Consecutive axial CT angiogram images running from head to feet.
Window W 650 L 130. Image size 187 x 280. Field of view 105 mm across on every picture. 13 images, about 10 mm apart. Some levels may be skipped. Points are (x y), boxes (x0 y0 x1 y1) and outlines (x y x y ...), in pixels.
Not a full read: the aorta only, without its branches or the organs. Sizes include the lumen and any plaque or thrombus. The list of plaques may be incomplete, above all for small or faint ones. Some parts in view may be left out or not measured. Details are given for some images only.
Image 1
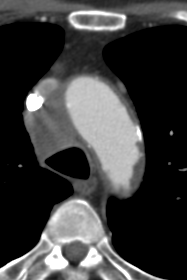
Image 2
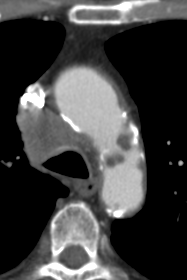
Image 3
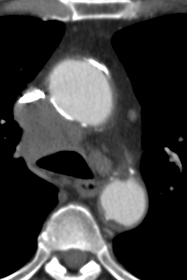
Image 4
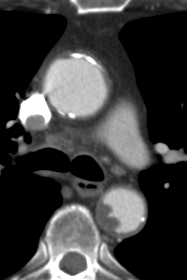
Image 1. Aortic arch (62 77 143 194): not aneurysmal, dissected or narrowed, seen along its length, about 32 mm in width. Non-calcified wall material: (136 174); (140 144). Calcified plaque: (138 132).
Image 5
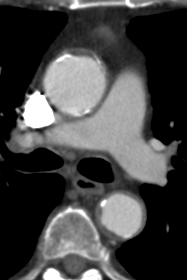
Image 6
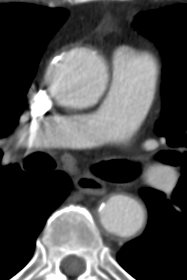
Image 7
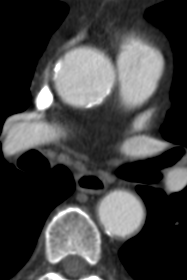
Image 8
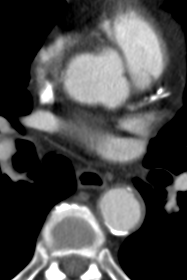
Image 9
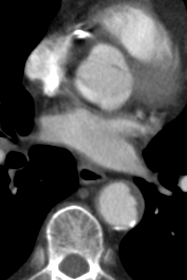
Image 5. Ascending aorta (43 53 106 116): borderline in width, below aneurysm size; no dissection or stenosis, diameter about 36 mm. Calcified plaque: (60 59), along the right anterior wall. Descending thoracic aorta (98 193 144 237): single lumen, without aneurysm or stenosis, 27 x 25 mm. Non-calcified wall material: (112 234), on the right posterior side. Calcified plaque: (103 203), on the right anterior side.
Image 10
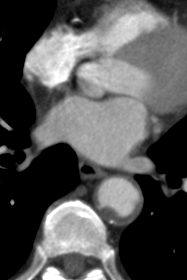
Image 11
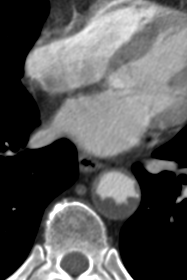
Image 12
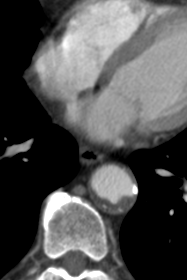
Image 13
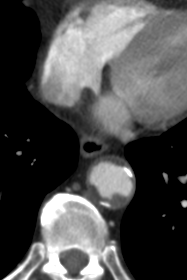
Image 13. Descending thoracic aorta (89 159 133 207): not aneurysmal, dissected or narrowed, diameter about 26 mm. Lumen: (108 178). Non-calcified wall material: (116 162), on the anterior side; (116 200), on the posterior side. Calcified plaque: (129 173), on the left anterior side.
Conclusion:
Mild dilatation of the ascending aorta, seen on image 3. No dissection or stenosis on these images. Calcified plaque and non-calcified plaque or thrombus.